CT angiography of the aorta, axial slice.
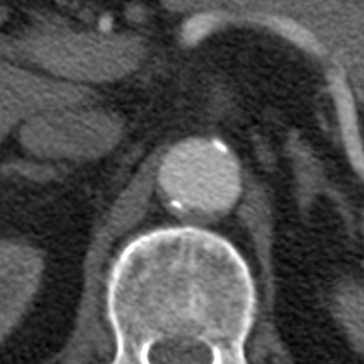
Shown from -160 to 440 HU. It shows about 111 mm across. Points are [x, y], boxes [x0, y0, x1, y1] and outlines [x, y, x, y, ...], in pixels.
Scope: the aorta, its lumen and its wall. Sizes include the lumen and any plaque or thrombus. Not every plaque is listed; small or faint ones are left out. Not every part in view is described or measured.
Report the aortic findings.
[{"segment": "aorta", "location": "[161, 140, 238, 218]", "finding": "single lumen, without aneurysm or stenosis", "size": "diameter about 25 mm", "non-calcified wall material": "[193, 213], on the posterior side, near 70 HU", "wall calcification": "[176, 203], on the right posterior side; [221, 147], along the left anterior wall"}]